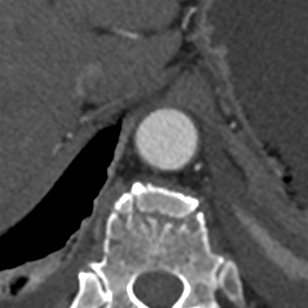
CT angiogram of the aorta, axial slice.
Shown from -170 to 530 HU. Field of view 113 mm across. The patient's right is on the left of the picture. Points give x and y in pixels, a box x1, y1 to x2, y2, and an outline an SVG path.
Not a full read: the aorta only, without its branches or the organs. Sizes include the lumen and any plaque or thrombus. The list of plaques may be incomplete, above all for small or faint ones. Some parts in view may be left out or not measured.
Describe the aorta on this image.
[{"segment": "aorta", "location": "x1=138 y1=110 x2=196 y2=168", "finding": "unremarkable", "size": "22 x 21 mm"}]